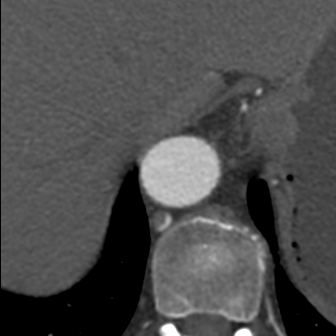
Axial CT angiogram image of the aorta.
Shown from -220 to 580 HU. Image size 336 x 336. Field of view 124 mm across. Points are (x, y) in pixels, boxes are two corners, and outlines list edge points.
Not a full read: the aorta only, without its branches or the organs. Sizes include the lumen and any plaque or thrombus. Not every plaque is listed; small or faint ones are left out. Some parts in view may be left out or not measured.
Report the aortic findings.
Aorta (142, 137)-(217, 205): no aneurysm, dissection or stenosis, short axis about 25 mm (oblique cut).